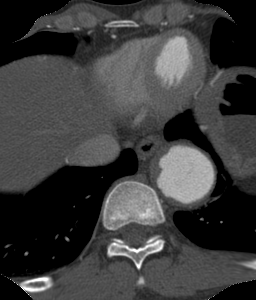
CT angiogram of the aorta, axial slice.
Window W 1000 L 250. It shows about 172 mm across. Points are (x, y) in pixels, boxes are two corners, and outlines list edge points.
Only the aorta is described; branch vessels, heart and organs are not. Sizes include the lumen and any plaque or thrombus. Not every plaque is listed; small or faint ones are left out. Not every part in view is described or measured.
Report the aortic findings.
Aorta: (153, 146)-(213, 203)
- finding: aneurysmal
- size: measuring 41 by 39 mm
- non-calcified plaque or thrombus: outline (158, 158) (158, 164) (162, 169) (156, 181) (157, 186) (166, 196) (170, 196) (180, 201) (180, 203) (166, 199) (155, 187) (153, 181) (153, 167), on the right side, about 70 HU